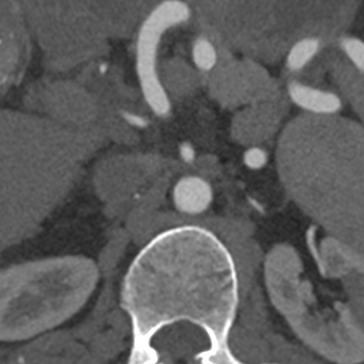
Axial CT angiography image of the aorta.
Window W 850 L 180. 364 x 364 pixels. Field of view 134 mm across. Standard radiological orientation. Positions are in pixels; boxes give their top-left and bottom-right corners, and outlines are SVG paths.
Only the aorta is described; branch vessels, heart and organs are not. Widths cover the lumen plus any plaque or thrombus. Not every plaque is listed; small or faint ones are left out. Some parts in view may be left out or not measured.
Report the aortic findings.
[{"segment": "aorta", "location": "x1=176 y1=179 x2=209 y2=211", "finding": "normal", "size": "measuring 13 by 12 mm"}]